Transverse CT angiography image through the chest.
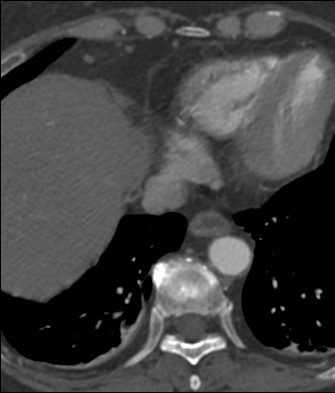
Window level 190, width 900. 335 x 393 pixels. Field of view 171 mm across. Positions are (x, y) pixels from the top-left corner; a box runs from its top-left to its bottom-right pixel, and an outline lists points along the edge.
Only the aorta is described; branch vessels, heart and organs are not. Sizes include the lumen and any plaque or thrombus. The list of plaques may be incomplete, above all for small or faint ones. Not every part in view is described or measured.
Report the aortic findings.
Descending thoracic aorta outline (222, 238) (233, 238) (242, 242) (248, 249) (248, 269) (244, 273) (219, 273) (216, 270) (211, 257) (211, 248): not aneurysmal, dissected or narrowed, diameter about 20 mm.